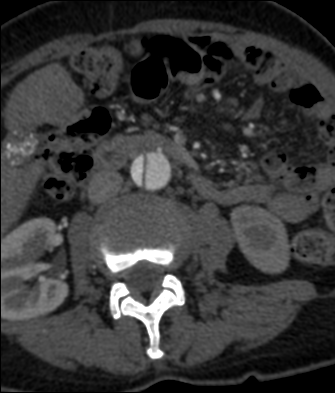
Axial CT angiography image of the abdomen.
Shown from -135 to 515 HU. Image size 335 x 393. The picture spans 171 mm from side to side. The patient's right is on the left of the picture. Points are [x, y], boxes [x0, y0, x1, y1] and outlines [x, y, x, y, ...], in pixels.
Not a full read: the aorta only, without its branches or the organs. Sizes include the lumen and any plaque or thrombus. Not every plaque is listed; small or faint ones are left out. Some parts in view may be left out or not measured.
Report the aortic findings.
Abdominal aorta: [131, 152, 169, 189]
- finding: dissected, with a true and a false lumen
- size: diameter about 20 mm
- true lumen: outline [140, 155, 143, 156, 143, 171, 142, 183, 138, 185, 131, 176, 131, 166, 136, 157], on the right side
- false lumen: outline [152, 152, 159, 152, 167, 160, 169, 176, 162, 186, 148, 189, 145, 186, 145, 169, 147, 168, 147, 154], on the left side, about 260 HU